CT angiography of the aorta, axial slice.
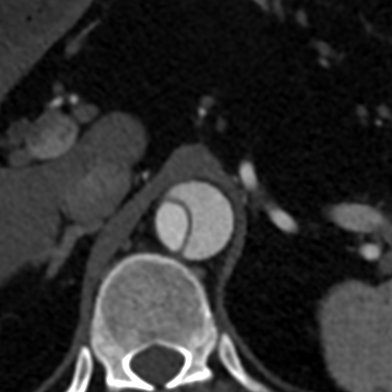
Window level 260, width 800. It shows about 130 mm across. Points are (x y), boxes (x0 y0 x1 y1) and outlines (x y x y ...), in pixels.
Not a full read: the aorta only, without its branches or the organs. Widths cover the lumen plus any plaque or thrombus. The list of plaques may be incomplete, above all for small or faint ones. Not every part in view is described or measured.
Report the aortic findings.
Aorta (156 183 232 258): dissection, with two lumens, about 25 mm across. True lumen: outline (165 203 179 205 186 214 186 235 177 250 171 250 156 229 156 213), on the right side. False lumen: outline (191 183 216 189 232 211 232 229 226 242 216 252 201 258 185 255 193 231 193 216 186 202 170 195 175 187), on the left side, about 350 HU.